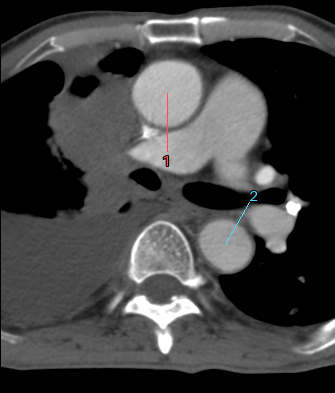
Transverse CT angiogram image through the chest.
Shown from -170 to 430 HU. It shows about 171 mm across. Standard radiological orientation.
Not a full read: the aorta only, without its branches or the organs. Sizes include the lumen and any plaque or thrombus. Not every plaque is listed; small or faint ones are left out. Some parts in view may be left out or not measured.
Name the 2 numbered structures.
1. Patent lumen of the ascending aorta.
2. Patent lumen of the descending thoracic aorta.
Borderline calibre of the ascending aorta.